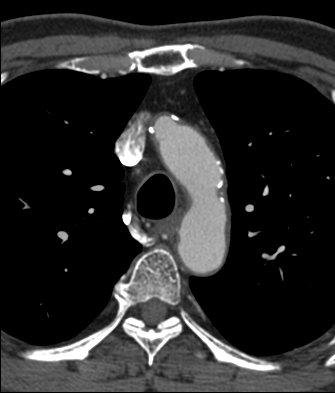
Transverse CT angiography image through the upper chest.
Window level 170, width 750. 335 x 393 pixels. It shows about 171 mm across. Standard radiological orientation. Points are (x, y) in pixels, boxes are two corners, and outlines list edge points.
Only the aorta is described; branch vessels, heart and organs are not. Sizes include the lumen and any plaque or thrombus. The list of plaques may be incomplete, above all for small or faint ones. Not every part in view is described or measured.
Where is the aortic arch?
Outline (161, 117) (172, 117) (178, 126) (191, 128) (203, 139) (222, 168) (222, 185) (215, 193) (223, 198) (224, 248) (214, 269) (193, 270) (179, 253) (182, 222) (194, 199) (162, 156) (160, 142) (152, 131) (152, 126).
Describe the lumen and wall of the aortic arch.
Contrast-filled lumen: near 280 HU. Wall calcification: (152, 130); (218, 162); (219, 185); (221, 199).
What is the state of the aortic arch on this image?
Not aneurysmal, dissected or narrowed.
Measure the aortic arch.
Seen along its length, about 22 mm in width.